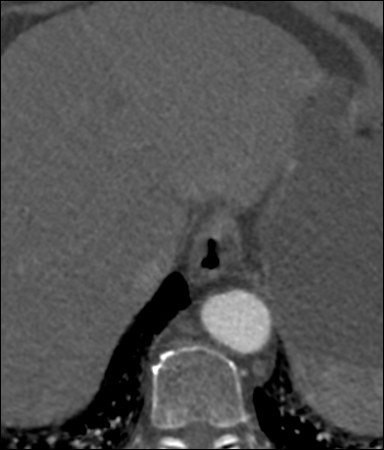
CT angiography of the aorta, axial slice.
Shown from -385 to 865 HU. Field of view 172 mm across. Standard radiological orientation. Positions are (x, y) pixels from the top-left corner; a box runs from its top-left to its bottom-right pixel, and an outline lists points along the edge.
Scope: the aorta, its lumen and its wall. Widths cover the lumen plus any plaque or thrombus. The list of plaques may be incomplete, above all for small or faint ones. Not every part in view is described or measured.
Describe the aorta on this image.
Aorta: (203, 291)-(269, 351)
- finding: wider than usual
- size: 32 x 26 mm
- patent lumen: near 500 HU